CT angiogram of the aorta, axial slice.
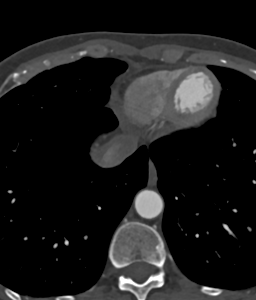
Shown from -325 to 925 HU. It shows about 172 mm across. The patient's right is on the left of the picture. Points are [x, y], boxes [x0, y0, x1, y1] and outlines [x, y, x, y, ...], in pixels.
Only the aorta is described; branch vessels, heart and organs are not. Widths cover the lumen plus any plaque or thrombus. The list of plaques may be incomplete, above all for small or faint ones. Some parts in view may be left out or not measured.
Findings:
Aorta outline [143, 191, 154, 192, 161, 201, 161, 208, 154, 216, 143, 216, 136, 208, 136, 199]: not aneurysmal, dissected or narrowed, about 18 mm across.
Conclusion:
No aneurysm, dissection or stenosis here.